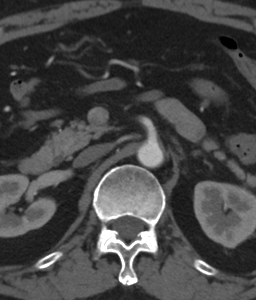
CT angiography of the aorta, axial slice.
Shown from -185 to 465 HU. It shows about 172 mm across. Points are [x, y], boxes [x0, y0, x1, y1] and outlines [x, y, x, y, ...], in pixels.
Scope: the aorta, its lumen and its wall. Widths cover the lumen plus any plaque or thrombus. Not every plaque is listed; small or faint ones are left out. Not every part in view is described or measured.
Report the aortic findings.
Aorta: [139, 138, 165, 169]
- finding: not aneurysmal, dissected or narrowed
- size: 21 x 18 mm
- contrast-filled lumen: [150, 155]
- non-calcified plaque or thrombus: outline [156, 138, 161, 141, 165, 153, 164, 162, 161, 165, 158, 164, 162, 159, 162, 151, 159, 148], along the left wall